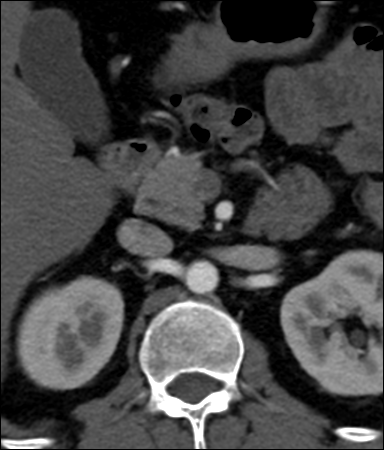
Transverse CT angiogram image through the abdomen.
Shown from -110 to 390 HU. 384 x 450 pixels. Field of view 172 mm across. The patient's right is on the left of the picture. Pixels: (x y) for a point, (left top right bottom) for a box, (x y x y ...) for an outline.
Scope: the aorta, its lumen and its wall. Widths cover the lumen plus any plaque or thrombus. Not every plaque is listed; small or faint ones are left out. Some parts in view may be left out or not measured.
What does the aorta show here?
[{"segment": "abdominal aorta", "location": "outline (198 263 206 263 213 270 213 286 209 290 196 291 189 284 189 273)", "finding": "normal", "size": "13 x 11 mm"}]